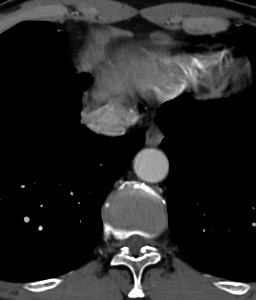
Axial CT angiogram image of the aorta.
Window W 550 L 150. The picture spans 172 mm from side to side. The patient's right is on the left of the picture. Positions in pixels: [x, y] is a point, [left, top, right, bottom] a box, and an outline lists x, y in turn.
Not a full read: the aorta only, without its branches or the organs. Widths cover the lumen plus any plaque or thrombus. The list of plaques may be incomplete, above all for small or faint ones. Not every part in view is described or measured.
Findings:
Aorta outline [145, 150, 158, 151, 166, 161, 166, 171, 163, 176, 156, 181, 146, 180, 136, 171, 136, 158]: not aneurysmal, dissected or narrowed, about 22 mm across.
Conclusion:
No aneurysm, dissection or stenosis here.